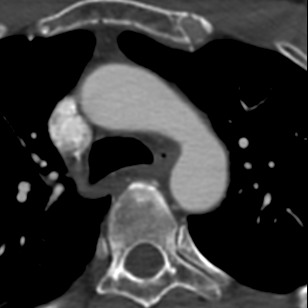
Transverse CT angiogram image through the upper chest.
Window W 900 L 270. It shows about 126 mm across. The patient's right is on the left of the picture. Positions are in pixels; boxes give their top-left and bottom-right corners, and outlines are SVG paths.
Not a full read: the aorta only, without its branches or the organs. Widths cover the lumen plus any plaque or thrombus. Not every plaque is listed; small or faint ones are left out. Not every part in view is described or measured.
FINDINGS
Aortic arch outline M106 64H127L155 76L198 115L219 143L225 156V186L220 197L207 209L187 210L171 192V172L181 154V145L176 140L155 130L110 129L96 124L83 111L79 102L83 82L97 68Z: normal, cut lengthwise, about 27 mm wide.
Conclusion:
Normal aorta here.